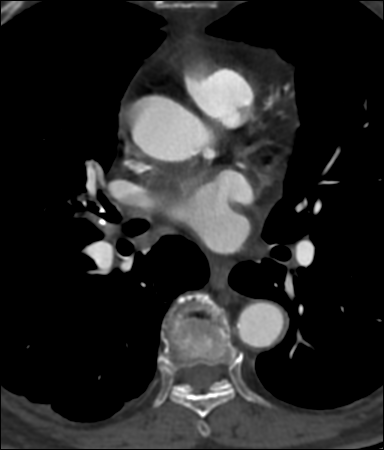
CT angiography of the chest, axial slice.
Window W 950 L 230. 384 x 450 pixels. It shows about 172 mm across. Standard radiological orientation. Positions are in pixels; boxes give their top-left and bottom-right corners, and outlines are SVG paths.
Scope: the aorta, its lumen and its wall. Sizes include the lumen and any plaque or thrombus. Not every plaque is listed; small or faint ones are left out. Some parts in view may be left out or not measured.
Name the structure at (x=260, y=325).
Lumen of the descending thoracic aorta.
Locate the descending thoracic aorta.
Outline M253 305L273 306L281 315V327L269 344L253 345L240 335L239 319L242 313Z.
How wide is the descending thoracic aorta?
20 x 18 mm.
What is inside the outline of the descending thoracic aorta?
Lumen: near 430 HU.
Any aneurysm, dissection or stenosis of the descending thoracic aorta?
Not aneurysmal, dissected or narrowed.